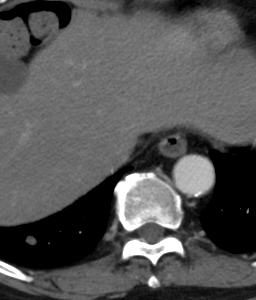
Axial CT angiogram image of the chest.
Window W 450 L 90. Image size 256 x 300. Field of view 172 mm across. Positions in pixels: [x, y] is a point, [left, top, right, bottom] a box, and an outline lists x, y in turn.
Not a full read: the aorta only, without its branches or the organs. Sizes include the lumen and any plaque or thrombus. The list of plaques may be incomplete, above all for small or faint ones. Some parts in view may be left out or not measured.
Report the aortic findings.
Descending aorta outline [188, 156, 199, 156, 205, 159, 212, 168, 211, 184, 199, 196, 184, 192, 176, 184, 175, 169, 179, 162, 184, 157]: no aneurysm, dissection or stenosis, 27 x 26 mm. Wall calcification: [196, 194], on the posterior side.